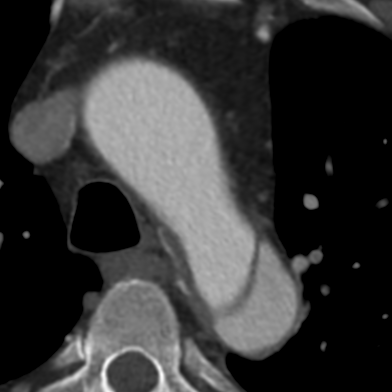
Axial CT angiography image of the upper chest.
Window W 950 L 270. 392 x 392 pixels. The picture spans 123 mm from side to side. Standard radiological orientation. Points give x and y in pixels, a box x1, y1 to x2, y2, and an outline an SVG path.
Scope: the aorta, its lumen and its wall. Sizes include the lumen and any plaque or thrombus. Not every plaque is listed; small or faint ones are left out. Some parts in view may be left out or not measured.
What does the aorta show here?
Aortic arch outline M129 62H151L168 68L192 88L204 106L236 209L258 240L273 250L294 284V320L275 344L259 351H238L195 312L171 269L163 220L92 141L84 118L86 96L102 74Z: partly dissected, seen along its length, about 35 mm in width. Patent lumen: outline M129 62L164 66L183 79L204 106L215 134L228 190L216 189L199 195L175 232L103 156L86 126L84 109L92 84L110 68Z; outline M216 190L230 193L234 207L254 231L256 248L239 301L223 312L212 310L197 291L178 237L182 218L195 200Z; outline M260 243L273 250L281 269L292 280L296 312L290 329L275 344L251 351L227 344L214 329V316L236 311L248 297L257 277Z. Non-calcified plaque or thrombus: outline M169 227L183 247L196 291L215 314L212 323L204 321L186 301L171 269L165 242V230Z.